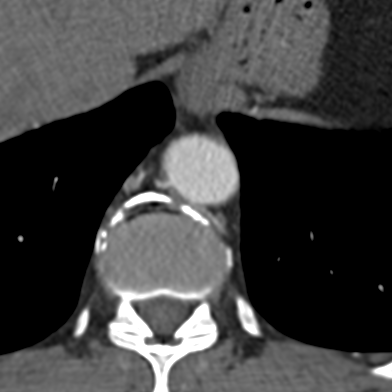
Transverse CT angiogram image through the chest.
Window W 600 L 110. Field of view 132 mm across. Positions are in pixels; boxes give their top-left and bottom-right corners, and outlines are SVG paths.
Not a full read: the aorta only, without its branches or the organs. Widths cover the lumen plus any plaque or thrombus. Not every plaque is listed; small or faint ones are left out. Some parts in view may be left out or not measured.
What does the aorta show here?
Descending thoracic aorta outline M182 138H205L231 154L237 184L223 200L192 204L168 182L166 154L168 148Z: no aneurysm, dissection or stenosis, measuring 26 by 22 mm. Lumen: near 250 HU.